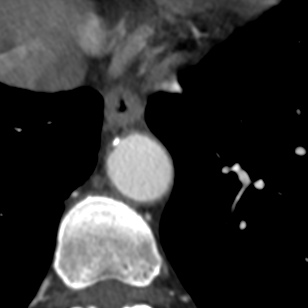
Transverse CT angiography image through the chest.
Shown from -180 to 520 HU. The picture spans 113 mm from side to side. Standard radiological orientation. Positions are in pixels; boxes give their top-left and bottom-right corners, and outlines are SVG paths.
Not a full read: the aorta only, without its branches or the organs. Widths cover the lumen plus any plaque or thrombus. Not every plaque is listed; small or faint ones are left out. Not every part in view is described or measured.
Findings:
Descending aorta x1=110 y1=136 x2=169 y2=199: no aneurysm, dissection or stenosis, measuring 24 by 21 mm. Contrast-filled lumen: about 360 HU. Wall calcification: (x=116, y=141), on the right anterior side.
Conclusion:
No aneurysm, dissection or stenosis here. Atherosclerosis, with aortic wall calcification.